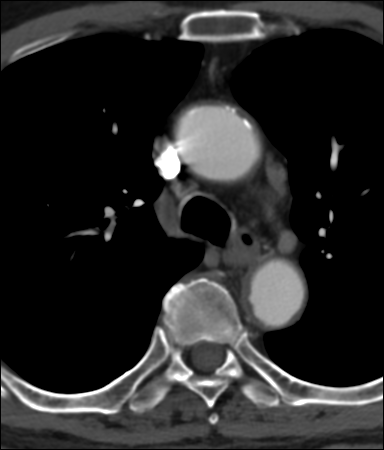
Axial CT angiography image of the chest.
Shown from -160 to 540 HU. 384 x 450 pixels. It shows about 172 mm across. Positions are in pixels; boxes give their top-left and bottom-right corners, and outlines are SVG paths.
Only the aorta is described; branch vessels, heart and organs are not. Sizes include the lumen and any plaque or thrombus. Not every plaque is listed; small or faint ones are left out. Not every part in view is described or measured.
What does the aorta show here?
[{"segment": "ascending aorta", "location": "outline M202 101L227 102L254 117L263 138V159L260 167L250 177L242 180L207 177L179 158L174 135L176 118L183 108Z", "finding": "single lumen, without dissection or stenosis; this cut does not show the true width", "size": "short axis about 34 mm (oblique cut)", "patent lumen": "(x=219, y=143), near 300 HU", "non-calcified wall material": "(x=240, y=112), on the left anterior side; outline M260 138H263V159L260 167L250 177L239 180L257 159Z, on the left posterior side", "calcified plaque": "(x=246, y=123), on the left anterior side"},
{"segment": "descending aorta", "location": "outline M262 260L286 263L297 274L305 293V305L299 317L284 326H260L249 318L243 306V276L250 266Z", "finding": "not aneurysmal, dissected or narrowed", "size": "about 30 mm across", "patent lumen": "outline M270 261L286 263L297 274L302 285L299 308L281 324H267L261 320L255 314L251 302L252 281L258 270Z, near 290 HU", "non-calcified wall material": "outline M262 260H266V263L252 278L249 301L254 314L265 323V326H260L249 318L242 299L243 276L250 266Z, along the right wall; (x=296, y=316), on the left posterior side"}]